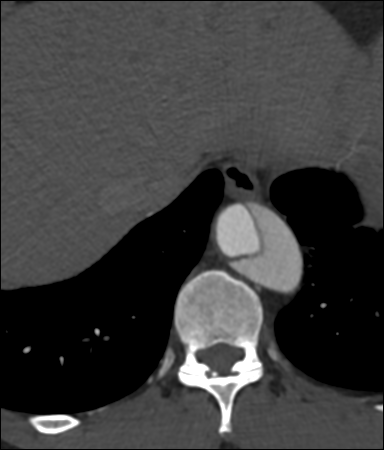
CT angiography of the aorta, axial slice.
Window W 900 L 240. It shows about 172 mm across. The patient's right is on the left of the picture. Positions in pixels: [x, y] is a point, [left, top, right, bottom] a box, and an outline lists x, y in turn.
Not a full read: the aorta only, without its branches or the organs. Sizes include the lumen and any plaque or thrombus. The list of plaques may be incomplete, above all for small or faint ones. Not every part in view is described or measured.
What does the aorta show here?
Aorta [216, 204, 300, 290]: dissected, with a true and a false lumen, about 29 mm wide, cut at a slant. True lumen: [236, 231], on the right anterior side, near 410 HU. False lumen: [257, 246]; outline [252, 206, 261, 207, 275, 215, 296, 243, 300, 258, 299, 278, 288, 290, 261, 284, 235, 267, 241, 260, 252, 260, 264, 254, 263, 232, 252, 212], on the left posterior side.